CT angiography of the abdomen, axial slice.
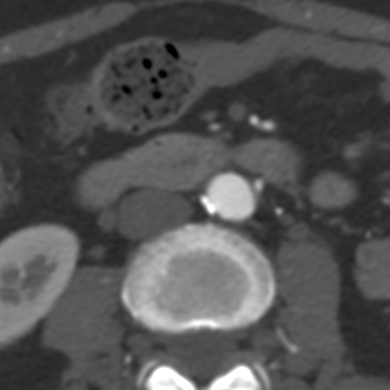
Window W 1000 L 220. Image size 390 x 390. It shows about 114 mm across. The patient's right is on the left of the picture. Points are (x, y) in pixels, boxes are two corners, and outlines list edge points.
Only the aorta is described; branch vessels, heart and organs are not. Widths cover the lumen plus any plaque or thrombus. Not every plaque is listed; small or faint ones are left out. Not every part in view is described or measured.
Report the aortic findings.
Abdominal aorta: (204, 174)-(254, 217)
- finding: no aneurysm, dissection or stenosis
- size: measuring 15 by 13 mm
- contrast-filled lumen: near 500 HU
- calcified plaque: (211, 208), on the right posterior side